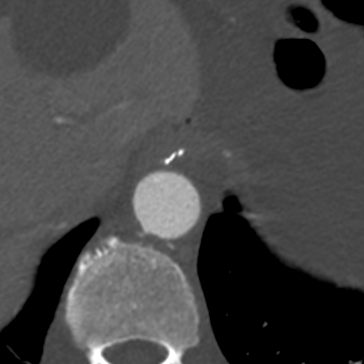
CT angiogram of the aorta, axial slice.
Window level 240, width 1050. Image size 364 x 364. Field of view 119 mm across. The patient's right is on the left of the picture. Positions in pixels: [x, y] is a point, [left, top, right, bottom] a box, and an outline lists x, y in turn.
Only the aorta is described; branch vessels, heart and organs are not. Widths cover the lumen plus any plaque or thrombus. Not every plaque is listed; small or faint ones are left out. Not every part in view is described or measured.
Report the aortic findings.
Aorta outline [154, 173, 182, 175, 198, 195, 194, 223, 175, 237, 161, 237, 146, 231, 134, 210, 136, 187]: single lumen, without aneurysm or stenosis, about 22 mm across. Patent lumen: about 430 HU.